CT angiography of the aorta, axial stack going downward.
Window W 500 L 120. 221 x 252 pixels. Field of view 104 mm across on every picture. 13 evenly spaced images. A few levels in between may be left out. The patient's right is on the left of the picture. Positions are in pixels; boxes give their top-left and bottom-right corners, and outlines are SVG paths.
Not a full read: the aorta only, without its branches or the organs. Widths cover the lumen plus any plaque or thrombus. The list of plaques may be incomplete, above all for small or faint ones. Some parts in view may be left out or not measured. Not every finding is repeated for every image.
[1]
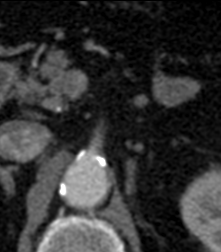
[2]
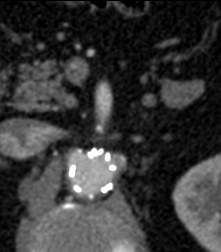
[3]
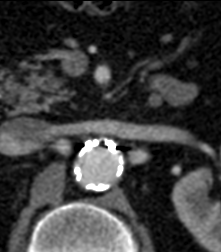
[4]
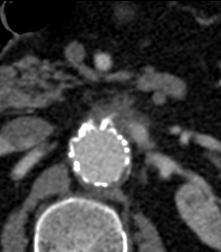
Image 3. Abdominal aorta x1=78 y1=148 x2=117 y2=182: no aneurysm, dissection or stenosis, 19 x 16 mm. Bright stent struts ring the lumen.
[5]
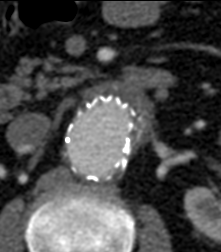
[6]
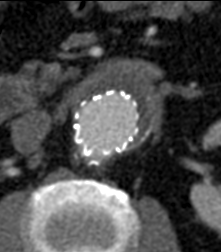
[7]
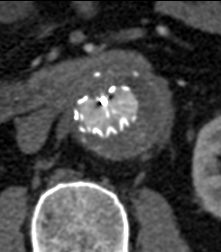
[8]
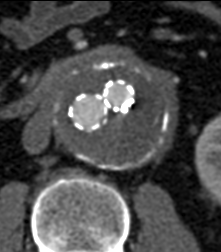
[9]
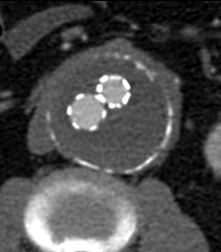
Image 5. Abdominal aorta x1=68 y1=89 x2=137 y2=175: aneurysmal dilatation, about 28 mm wide, cut at a slant. Patent lumen: (x=98, y=140), along the right posterior wall. Non-calcified wall material: (x=118, y=94), along the anterior wall; (x=134, y=119), on the left side.
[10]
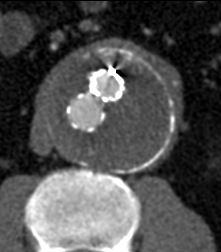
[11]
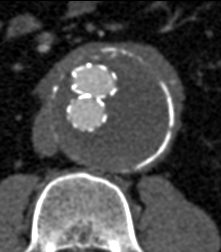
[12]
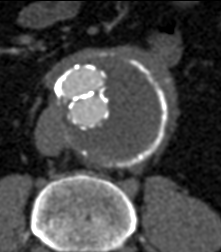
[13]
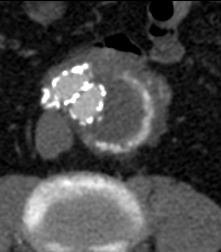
Image 13. Abdominal aorta x1=54 y1=60 x2=151 y2=151: aneurysm, 48 x 39 mm. Patent lumen: (x=68, y=85), on the right anterior side; (x=86, y=104), on the right side. Non-calcified wall material: (x=122, y=109). A stent is in place; its struts show as bright spots around the lumen.
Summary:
Aneurysm of the abdominal aorta, seen from images 5 to 13, widest on image 10 (short axis about 55 mm). Calcified and non-calcified wall material.